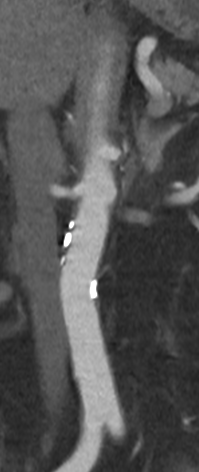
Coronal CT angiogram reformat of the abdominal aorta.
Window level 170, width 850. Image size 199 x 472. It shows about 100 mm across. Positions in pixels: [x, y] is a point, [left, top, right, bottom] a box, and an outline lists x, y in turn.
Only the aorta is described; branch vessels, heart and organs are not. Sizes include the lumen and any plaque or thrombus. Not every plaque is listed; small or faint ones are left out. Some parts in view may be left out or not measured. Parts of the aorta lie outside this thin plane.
FINDINGS
Aorta from the diaphragm to the abdominal part outline [92, 140, 105, 140, 119, 151, 117, 157, 108, 160, 116, 191, 107, 205, 107, 225, 93, 273, 96, 280, 93, 306, 121, 427, 84, 425, 85, 405, 62, 306, 62, 268, 70, 249, 65, 246, 65, 240, 82, 202, 74, 188, 84, 178]: no aneurysm, dissection or stenosis, only partly in this plane. Wall calcification: [67, 240]; [93, 285].
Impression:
No aneurysm, dissection or stenosis here. Atherosclerosis, with calcified plaque.